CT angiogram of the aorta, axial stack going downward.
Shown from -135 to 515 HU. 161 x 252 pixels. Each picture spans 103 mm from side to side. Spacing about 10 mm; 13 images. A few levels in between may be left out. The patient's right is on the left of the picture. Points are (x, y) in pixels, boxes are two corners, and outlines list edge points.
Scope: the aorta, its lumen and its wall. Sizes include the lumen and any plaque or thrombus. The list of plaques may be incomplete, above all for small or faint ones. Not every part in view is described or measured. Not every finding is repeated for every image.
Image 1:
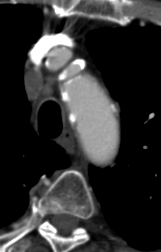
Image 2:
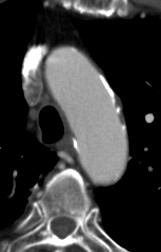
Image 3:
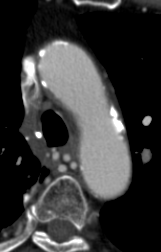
Image 2. Aortic arch (47, 47)-(126, 184): no aneurysm, dissection or stenosis, cut lengthwise, about 33 mm wide. Calcified plaque: (75, 144); (106, 85); (123, 127).
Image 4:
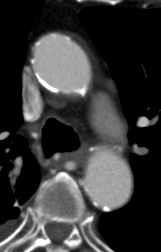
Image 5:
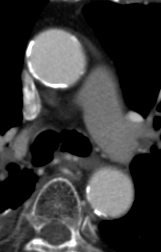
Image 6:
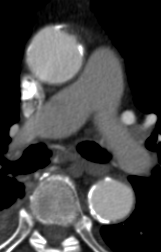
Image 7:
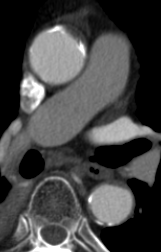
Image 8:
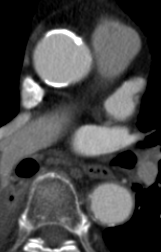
Image 4. Ascending aorta (32, 34)-(89, 94): no dissection or stenosis seen; the true width is hard to judge on this cut, about 34 mm wide, cut at a slant. Calcified plaque: (38, 43), along the right anterior wall; (43, 82), on the right posterior side; (82, 91), on the left posterior side. Descending aorta (84, 148)-(130, 211): not aneurysmal, dissected or narrowed, short axis about 30 mm (oblique cut). Calcified plaque: (106, 208), on the posterior side.
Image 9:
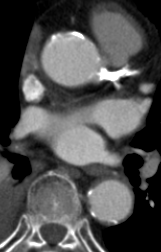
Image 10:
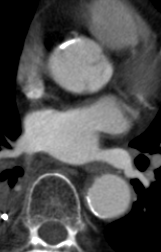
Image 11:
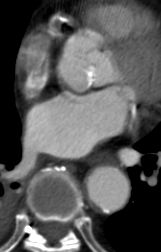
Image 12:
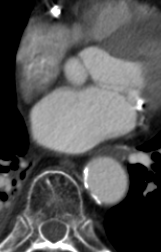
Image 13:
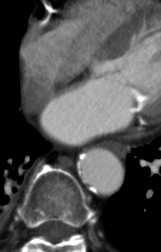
Image 12. Descending aorta (82, 157)-(129, 203): single lumen, without aneurysm or stenosis, about 30 mm across. Lumen: (108, 179). Calcified plaque: (85, 171), along the right wall; (95, 197), along the right posterior wall.
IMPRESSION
Mild dilatation of the descending aorta, seen from images 5 to 6. Borderline calibre of the ascending aorta, seen from images 5 to 10. No dissection or stenosis on these images. Atherosclerosis, with calcified and non-calcified wall material.